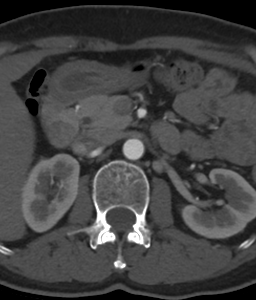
Transverse CT angiography image through the abdomen.
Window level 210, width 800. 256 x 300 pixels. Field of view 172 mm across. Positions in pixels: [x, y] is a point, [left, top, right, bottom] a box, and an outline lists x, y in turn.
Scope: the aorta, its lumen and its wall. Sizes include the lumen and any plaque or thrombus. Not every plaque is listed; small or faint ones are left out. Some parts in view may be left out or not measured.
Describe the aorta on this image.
Abdominal aorta: outline [129, 140, 137, 140, 142, 145, 141, 154, 136, 158, 129, 158, 124, 152, 124, 146]
- finding: single lumen, without aneurysm or stenosis
- size: about 13 mm across
- contrast-filled lumen: near 370 HU